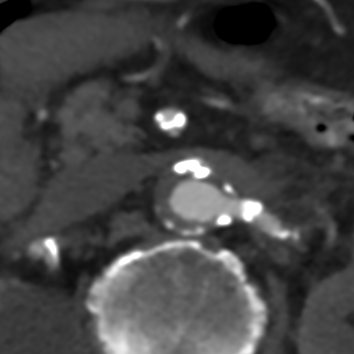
Transverse CT angiogram image through the abdomen.
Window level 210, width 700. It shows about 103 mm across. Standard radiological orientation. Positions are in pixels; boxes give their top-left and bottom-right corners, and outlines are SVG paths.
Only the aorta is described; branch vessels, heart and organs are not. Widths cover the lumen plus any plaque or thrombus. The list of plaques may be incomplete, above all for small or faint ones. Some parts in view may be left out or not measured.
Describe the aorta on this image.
Abdominal aorta: x1=155 y1=156 x2=233 y2=242
- finding: stenosis
- size: 25 x 22 mm
- patent lumen: outline M191 179L209 183L230 197V210H220L214 216L199 215L196 219L174 212L169 200L176 186Z, 35% of the cross-section
- non-calcified wall material: outline M164 169L181 179L168 202L173 212L186 220L185 224L160 217L162 209L155 189Z, on the right side; (x=216, y=181), on the left anterior side
- wall calcification: (x=201, y=172), along the anterior wall; (x=224, y=220), on the left posterior side; (x=228, y=188), on the left side